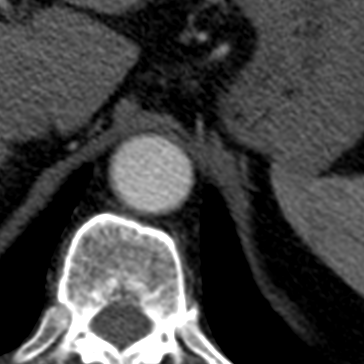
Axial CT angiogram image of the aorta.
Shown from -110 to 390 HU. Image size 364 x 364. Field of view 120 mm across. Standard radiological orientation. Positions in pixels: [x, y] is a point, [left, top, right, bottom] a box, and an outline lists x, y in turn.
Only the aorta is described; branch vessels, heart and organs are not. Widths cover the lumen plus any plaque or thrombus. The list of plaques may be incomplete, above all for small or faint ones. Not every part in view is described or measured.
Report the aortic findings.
Aorta [114, 137, 190, 210]: no aneurysm, dissection or stenosis, measuring 26 by 24 mm. Lumen: about 220 HU.